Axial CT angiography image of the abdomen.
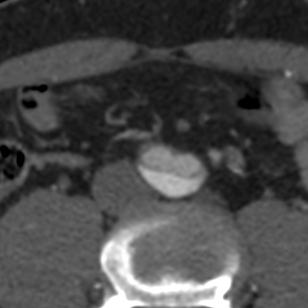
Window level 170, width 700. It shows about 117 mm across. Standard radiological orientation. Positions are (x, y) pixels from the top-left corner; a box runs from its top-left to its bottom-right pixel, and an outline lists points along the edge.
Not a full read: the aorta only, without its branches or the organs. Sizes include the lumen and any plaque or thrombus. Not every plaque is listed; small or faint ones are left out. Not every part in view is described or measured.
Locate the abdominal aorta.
(141, 142)-(202, 195).
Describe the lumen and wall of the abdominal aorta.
True lumen: outline (152, 147) (163, 147) (173, 156) (191, 156) (198, 161) (200, 169) (191, 174) (166, 167) (147, 169) (143, 154), on the anterior side. False lumen: outline (142, 167) (147, 170) (166, 168) (191, 175) (201, 180) (200, 185) (184, 195) (166, 195) (143, 178), on the posterior side, about 310 HU. Non-calcified wall material: (173, 150), along the anterior wall, about 50 HU.
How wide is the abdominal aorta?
Measuring 25 by 19 mm.
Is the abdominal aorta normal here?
Dissection, with two lumens.